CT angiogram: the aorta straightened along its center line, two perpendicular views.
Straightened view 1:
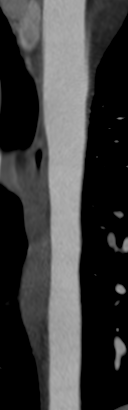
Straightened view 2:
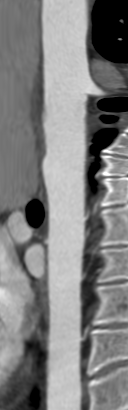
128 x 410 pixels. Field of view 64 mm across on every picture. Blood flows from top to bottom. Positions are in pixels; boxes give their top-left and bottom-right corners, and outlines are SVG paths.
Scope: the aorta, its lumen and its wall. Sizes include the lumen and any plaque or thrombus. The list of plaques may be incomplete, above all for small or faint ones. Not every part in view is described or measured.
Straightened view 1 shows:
[{"segment": "aorta from the ascending part to the descending thoracic part", "location": "x1=44 y1=0 x2=86 y2=409", "finding": "normal", "size": "up to about 21 mm wide on this picture"}]
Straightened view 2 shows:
[{"segment": "aorta from the ascending part to the descending thoracic part", "location": "x1=43 y1=0 x2=97 y2=409", "finding": "unremarkable", "size": "greatest width here about 22 mm"}]
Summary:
Normal aorta here.